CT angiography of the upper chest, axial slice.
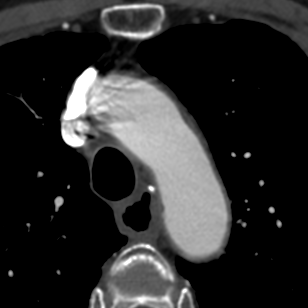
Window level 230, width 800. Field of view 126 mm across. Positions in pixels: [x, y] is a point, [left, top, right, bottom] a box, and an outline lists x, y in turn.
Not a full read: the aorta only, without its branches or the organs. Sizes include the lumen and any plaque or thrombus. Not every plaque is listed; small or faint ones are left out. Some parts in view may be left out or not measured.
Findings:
Aortic arch outline [113, 74, 131, 75, 161, 90, 200, 142, 228, 213, 225, 237, 216, 252, 188, 257, 173, 242, 165, 227, 164, 205, 154, 190, 152, 172, 90, 120, 89, 96, 93, 87]: not aneurysmal, dissected or narrowed, cut lengthwise, about 28 mm wide. Contrast-filled lumen: near 390 HU.
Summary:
No aneurysm, dissection or stenosis here.